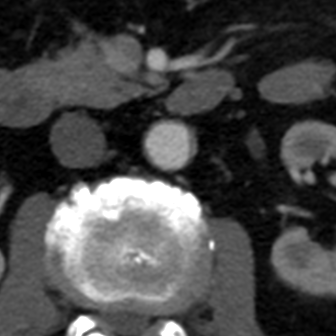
Axial CT angiography image of the abdomen.
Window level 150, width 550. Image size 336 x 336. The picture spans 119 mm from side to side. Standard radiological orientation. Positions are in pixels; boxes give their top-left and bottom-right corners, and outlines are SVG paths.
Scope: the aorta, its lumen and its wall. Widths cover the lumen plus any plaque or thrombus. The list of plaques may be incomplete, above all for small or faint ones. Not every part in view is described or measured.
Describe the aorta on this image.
Abdominal aorta outline M161 123L182 125L188 131V156L179 167L160 166L146 148L150 131Z: not aneurysmal, dissected or narrowed, measuring 17 by 15 mm.